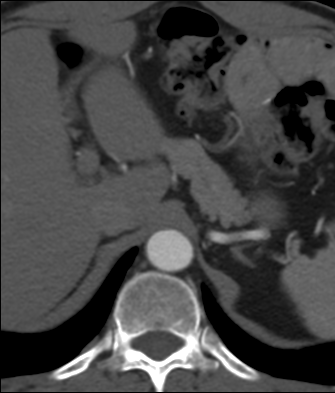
Axial CT angiogram image of the aorta.
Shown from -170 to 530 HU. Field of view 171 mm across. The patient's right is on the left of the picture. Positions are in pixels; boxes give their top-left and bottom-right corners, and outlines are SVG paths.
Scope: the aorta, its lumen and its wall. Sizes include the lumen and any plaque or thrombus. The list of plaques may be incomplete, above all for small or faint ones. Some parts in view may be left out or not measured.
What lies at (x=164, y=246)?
Contrast-filled lumen of the aorta.
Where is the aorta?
Outline M160 231H176L189 241L192 247V257L182 268L164 270L149 259L148 241Z.
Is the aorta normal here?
Not aneurysmal, dissected or narrowed.
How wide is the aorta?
24 x 20 mm.
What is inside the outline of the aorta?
Contrast-filled lumen: about 300 HU.